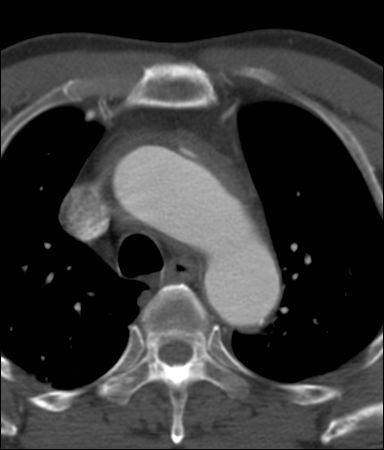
CT angiography of the upper chest, axial slice.
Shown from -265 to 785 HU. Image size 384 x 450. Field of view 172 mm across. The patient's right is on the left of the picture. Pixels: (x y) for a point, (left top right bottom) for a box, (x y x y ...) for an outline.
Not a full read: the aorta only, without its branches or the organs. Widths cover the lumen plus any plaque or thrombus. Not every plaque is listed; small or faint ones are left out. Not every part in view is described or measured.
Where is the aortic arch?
Outline (142 146 164 147 174 153 188 150 194 161 209 171 242 206 278 275 278 296 263 323 232 324 225 320 207 297 209 254 135 218 120 203 114 186 117 165).
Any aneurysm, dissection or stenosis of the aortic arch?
No dissection or stenosis seen; the true width is hard to judge on this cut.
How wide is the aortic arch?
Cut lengthwise, about 34 mm wide.
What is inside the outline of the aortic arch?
Lumen: near 410 HU.